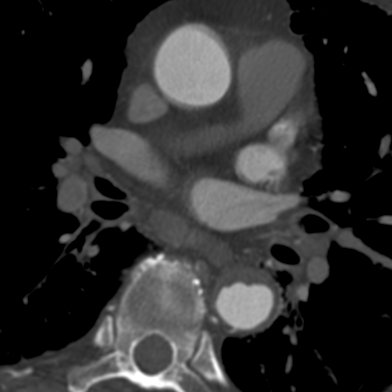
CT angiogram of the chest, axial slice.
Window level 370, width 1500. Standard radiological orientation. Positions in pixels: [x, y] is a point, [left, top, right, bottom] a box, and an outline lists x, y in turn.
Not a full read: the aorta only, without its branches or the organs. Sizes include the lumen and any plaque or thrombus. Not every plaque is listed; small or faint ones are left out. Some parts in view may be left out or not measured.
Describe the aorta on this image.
Proximal ascending aorta [155, 26, 229, 104]: no aneurysm, dissection or stenosis.
Descending thoracic aorta [217, 267, 272, 328]: non-enhancing wall thickening beside the lumen. Lumen: outline [235, 283, 263, 285, 272, 294, 268, 315, 251, 328, 234, 328, 217, 309, 221, 290], along the posterior wall, 75% of the cross-section, about 620 HU. Wall thickening: outline [238, 267, 257, 269, 268, 283, 234, 282, 223, 286, 221, 280], on the anterior side, near 60 HU.